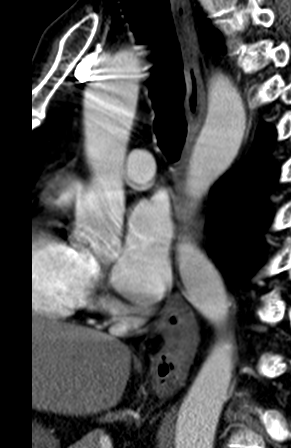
Oblique sagittal (candy-cane) CT angiography reformat of the thoracic aorta.
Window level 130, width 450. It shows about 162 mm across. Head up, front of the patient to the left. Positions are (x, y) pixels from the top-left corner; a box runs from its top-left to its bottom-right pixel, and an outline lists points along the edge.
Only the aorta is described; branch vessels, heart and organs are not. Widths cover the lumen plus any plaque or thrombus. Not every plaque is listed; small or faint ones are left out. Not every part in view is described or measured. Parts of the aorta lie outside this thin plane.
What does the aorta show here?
Ascending aorta outline (128, 49) (136, 54) (141, 67) (141, 76) (136, 83) (135, 116) (128, 128) (132, 130) (121, 134) (83, 134) (87, 128) (83, 125) (84, 91) (88, 83) (95, 80) (86, 71) (94, 63) (86, 61) (92, 61) (94, 56) (102, 52) (118, 53): single lumen, without aneurysm or stenosis, greatest width here about 24 mm.
Descending thoracic aorta outline (219, 74) (226, 77) (239, 94) (245, 114) (245, 130) (236, 154) (229, 165) (216, 175) (200, 197) (191, 200) (191, 196) (187, 193) (187, 179) (189, 177) (187, 173) (190, 159) (206, 121) (209, 88) (212, 79) (216, 79): no aneurysm, dissection or stenosis, up to about 23 mm wide on this picture.
Descending thoracic aorta outline (183, 238) (201, 252) (219, 276) (226, 300) (230, 305) (227, 306) (223, 325) (212, 321) (186, 297) (187, 289) (181, 276) (178, 260) (178, 245): not aneurysmal, dissected or narrowed, greatest width here about 20 mm.
Aorta from the descending thoracic part to the diaphragm outline (223, 340) (230, 345) (231, 368) (228, 395) (219, 409) (211, 441) (212, 447) (175, 447) (175, 431) (177, 429) (175, 427) (179, 411) (213, 349) (219, 344) (219, 341): no aneurysm, dissection or stenosis, greatest width here about 22 mm.